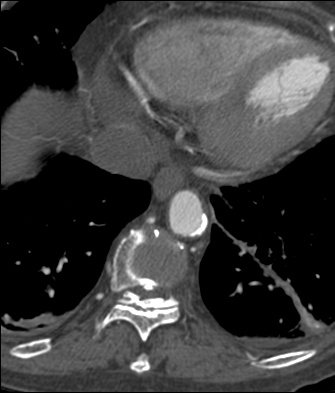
CT angiogram of the aorta, axial slice.
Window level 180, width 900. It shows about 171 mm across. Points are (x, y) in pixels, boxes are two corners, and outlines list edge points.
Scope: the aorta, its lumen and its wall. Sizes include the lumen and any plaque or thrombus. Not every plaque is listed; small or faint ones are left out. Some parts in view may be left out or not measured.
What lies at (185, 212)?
Contrast-filled lumen of the aorta.
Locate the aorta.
Outline (178, 191) (191, 191) (201, 203) (207, 224) (199, 235) (181, 236) (170, 227) (170, 202).
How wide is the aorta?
About 19 mm wide, cut at a slant.
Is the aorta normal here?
Not aneurysmal, dissected or narrowed.
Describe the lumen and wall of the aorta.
Contrast-filled lumen: about 360 HU. Calcified plaque: (203, 225), on the left posterior side.